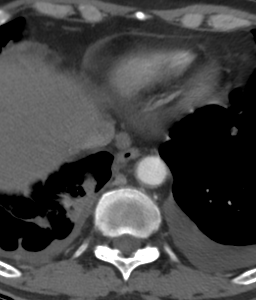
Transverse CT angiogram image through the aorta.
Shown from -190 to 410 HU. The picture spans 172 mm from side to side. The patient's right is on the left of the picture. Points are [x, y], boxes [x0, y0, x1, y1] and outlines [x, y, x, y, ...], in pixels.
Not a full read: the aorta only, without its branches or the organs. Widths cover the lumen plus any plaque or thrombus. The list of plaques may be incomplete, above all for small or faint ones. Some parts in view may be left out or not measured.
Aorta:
Aorta [137, 157, 164, 183]: no aneurysm, dissection or stenosis, diameter about 19 mm. Contrast-filled lumen: about 260 HU.
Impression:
No aneurysm, dissection or stenosis here.